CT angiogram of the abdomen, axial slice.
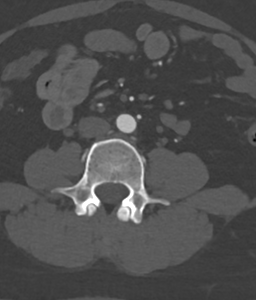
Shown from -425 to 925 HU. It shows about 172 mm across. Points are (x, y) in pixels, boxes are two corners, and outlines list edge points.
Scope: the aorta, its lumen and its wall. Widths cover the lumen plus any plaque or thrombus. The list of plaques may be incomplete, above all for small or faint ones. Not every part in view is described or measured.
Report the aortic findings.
Abdominal aorta (117, 115)-(134, 131): normal, 13 x 11 mm.